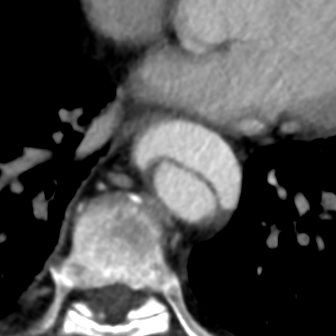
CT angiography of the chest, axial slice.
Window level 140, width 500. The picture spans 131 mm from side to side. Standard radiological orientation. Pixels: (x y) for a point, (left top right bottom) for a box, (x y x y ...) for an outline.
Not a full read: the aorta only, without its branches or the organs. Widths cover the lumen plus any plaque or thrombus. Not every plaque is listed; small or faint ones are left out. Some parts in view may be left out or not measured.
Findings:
Descending thoracic aorta (136 122 240 225): dissection, with two lumens, about 35 mm wide, cut at a slant. True lumen: outline (163 162 184 169 202 181 214 197 214 209 196 220 190 220 167 206 158 195 155 182 156 173), on the posterior side. False lumen: outline (167 122 189 122 200 126 214 133 229 148 240 175 236 199 231 206 222 206 217 189 203 173 184 166 171 156 155 156 143 168 136 161 137 145 142 137 150 129), along the anterior wall, near 280 HU. Non-calcified wall material: (152 167), on the right side; (216 215), on the left posterior side.
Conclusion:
Dissection of the descending thoracic aorta.